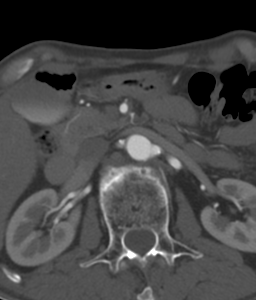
Transverse CT angiography image through the abdomen.
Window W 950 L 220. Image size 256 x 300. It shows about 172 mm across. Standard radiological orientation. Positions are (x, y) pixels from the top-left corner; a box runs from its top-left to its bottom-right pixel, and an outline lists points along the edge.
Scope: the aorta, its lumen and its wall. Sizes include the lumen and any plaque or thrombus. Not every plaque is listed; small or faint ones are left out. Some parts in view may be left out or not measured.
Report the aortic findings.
Abdominal aorta: (124, 135)-(155, 160)
- finding: not aneurysmal, dissected or narrowed
- size: short axis about 16 mm (oblique cut)